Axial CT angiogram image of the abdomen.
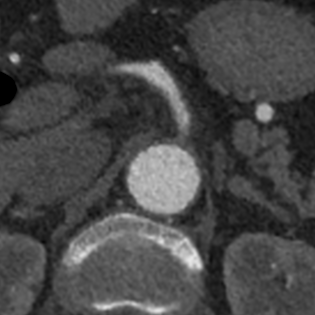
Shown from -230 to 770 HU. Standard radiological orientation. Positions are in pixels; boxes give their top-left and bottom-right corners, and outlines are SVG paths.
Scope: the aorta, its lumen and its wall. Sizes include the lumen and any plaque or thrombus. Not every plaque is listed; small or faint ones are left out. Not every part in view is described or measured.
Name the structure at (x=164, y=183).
Lumen of the abdominal aorta.
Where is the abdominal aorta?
x1=127 y1=138 x2=200 y2=215.
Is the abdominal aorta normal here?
No aneurysm, dissection or stenosis.
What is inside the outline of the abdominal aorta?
Lumen: about 460 HU.